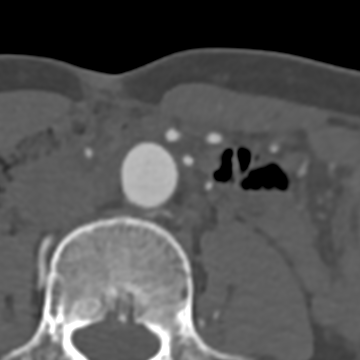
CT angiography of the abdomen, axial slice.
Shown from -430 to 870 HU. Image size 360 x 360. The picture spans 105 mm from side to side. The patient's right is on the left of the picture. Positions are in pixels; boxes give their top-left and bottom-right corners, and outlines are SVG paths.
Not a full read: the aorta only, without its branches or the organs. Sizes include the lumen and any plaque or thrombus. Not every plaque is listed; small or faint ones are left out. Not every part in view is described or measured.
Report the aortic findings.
[{"segment": "abdominal aorta", "location": "outline M143 144L159 146L173 165L171 191L156 203H138L124 189L126 158Z", "finding": "not aneurysmal, dissected or narrowed", "size": "18 x 15 mm", "lumen": "near 480 HU"}]